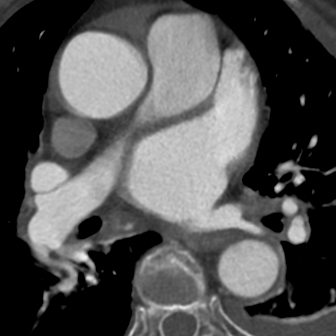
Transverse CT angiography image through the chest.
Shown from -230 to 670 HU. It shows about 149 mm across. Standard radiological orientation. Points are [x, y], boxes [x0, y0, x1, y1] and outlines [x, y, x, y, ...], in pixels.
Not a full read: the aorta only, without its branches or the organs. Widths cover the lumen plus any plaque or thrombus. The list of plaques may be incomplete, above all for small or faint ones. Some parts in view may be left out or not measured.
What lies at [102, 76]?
Patent lumen of the proximal ascending aorta.
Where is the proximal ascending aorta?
[59, 33, 147, 118].
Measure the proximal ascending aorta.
Measuring 39 by 38 mm.
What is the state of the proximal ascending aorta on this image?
Borderline calibre; not dissected or narrowed.
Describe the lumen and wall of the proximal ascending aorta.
Patent lumen: about 440 HU.
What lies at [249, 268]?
Patent lumen of the descending thoracic aorta.
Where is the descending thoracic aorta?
[219, 241, 276, 296].
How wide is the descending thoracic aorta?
About 25 mm across.
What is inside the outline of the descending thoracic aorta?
Patent lumen: near 400 HU.
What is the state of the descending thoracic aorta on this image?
Single lumen, without aneurysm or stenosis.